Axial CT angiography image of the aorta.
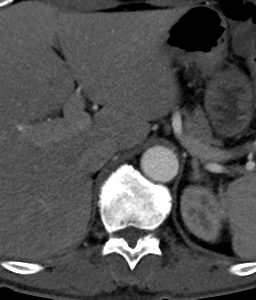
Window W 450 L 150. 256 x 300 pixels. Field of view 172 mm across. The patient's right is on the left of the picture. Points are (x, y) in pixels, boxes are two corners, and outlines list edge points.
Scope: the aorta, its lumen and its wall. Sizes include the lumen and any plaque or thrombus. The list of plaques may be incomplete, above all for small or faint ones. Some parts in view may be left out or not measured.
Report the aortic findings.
[{"segment": "aorta", "location": "(141, 146)-(177, 181)", "finding": "not aneurysmal, dissected or narrowed", "size": "measuring 26 by 24 mm"}]